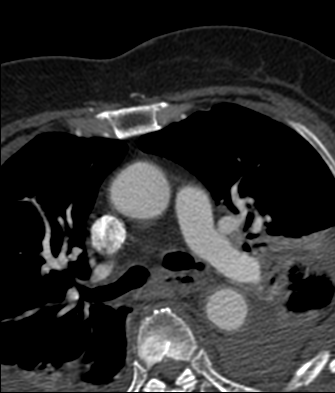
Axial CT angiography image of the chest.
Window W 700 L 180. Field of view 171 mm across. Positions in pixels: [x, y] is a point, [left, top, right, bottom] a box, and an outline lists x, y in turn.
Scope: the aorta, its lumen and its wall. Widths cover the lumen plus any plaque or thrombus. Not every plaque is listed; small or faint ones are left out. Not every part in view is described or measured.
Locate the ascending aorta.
[111, 162, 168, 218].
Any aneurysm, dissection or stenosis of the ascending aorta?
Single lumen, without aneurysm or stenosis.
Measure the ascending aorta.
Diameter about 29 mm.
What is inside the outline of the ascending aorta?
Lumen: about 270 HU.
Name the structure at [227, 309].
Lumen of the descending thoracic aorta.
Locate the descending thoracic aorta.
[207, 290, 247, 329].
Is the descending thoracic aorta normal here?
No aneurysm, dissection or stenosis.
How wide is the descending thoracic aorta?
21 x 20 mm.
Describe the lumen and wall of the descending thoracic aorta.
Lumen: near 270 HU.